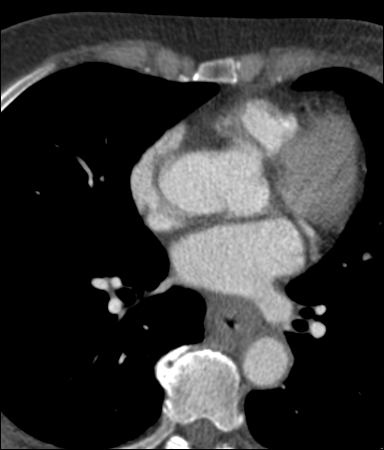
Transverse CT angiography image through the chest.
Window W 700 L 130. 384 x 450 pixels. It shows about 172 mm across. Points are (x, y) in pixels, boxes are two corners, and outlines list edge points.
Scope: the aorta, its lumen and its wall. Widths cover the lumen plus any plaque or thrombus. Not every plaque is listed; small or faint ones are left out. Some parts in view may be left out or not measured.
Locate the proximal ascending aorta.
Outline (244, 149) (254, 149) (258, 153) (258, 171) (267, 189) (266, 203) (257, 212) (245, 215) (232, 213) (224, 207) (212, 213) (187, 213) (174, 207) (161, 193) (159, 176) (162, 170) (180, 158) (195, 156) (206, 159) (219, 153) (241, 152).
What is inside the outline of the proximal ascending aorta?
Lumen: about 310 HU.
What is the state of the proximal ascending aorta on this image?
No aneurysm, dissection or stenosis.
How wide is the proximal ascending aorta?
Seen along its length, about 25 mm in width.
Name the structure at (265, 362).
Lumen of the descending thoracic aorta.
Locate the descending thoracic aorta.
Outline (261, 339) (273, 339) (285, 352) (285, 367) (270, 383) (255, 383) (245, 373) (246, 354).
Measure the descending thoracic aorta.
21 x 18 mm.
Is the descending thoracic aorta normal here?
Single lumen, without aneurysm or stenosis.
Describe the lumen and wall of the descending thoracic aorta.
Lumen: near 270 HU.